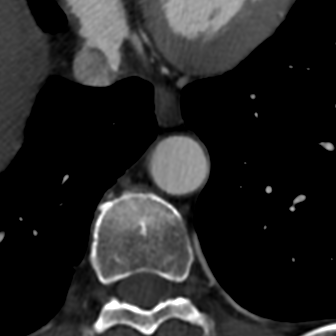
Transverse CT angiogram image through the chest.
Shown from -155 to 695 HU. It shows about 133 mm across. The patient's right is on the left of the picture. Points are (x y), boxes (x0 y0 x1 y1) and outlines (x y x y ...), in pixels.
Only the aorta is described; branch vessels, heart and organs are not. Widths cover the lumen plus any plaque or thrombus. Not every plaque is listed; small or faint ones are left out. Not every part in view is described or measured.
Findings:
Descending thoracic aorta (153 138 205 193): normal, diameter about 22 mm.
IMPRESSION
Normal aorta here.